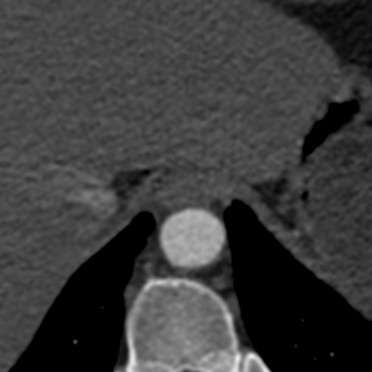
Transverse CT angiogram image through the aorta.
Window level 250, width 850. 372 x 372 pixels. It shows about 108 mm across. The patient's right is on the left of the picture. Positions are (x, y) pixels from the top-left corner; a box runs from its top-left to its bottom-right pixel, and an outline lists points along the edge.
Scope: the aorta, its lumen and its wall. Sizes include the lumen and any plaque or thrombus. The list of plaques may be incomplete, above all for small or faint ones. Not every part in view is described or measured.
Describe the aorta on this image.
[{"segment": "aorta", "location": "outline (184, 210) (205, 210) (222, 224) (222, 247) (207, 264) (179, 266) (163, 250) (163, 224)", "finding": "normal", "size": "measuring 19 by 17 mm"}]